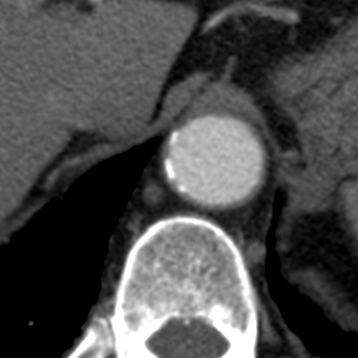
CT angiogram of the aorta, axial slice.
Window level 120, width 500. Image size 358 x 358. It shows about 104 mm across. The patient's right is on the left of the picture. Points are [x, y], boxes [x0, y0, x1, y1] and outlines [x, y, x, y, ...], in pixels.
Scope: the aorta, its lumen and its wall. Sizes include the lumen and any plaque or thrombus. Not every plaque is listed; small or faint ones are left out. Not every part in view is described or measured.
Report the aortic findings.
Aorta [163, 115, 261, 204]: no aneurysm, dissection or stenosis, diameter about 28 mm. Patent lumen: near 220 HU. Wall calcification: [169, 168], on the right side; [182, 188], on the right posterior side.